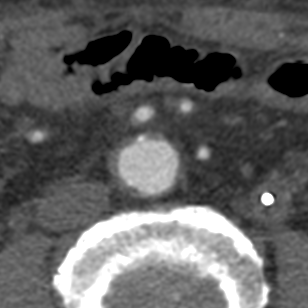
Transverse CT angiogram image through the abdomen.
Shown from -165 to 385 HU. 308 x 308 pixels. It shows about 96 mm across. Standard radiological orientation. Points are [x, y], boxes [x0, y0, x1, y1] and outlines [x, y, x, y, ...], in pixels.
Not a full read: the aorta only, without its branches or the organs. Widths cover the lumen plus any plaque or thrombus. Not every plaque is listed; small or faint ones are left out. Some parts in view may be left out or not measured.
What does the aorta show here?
Abdominal aorta outline [138, 132, 163, 134, 178, 156, 174, 184, 152, 200, 128, 198, 110, 180, 110, 149, 123, 136]: not aneurysmal, dissected or narrowed, about 22 mm across. Patent lumen: outline [145, 138, 164, 140, 178, 158, 174, 182, 165, 191, 151, 196, 143, 196, 135, 187, 126, 185, 116, 164, 122, 149, 133, 142, 143, 145]. Non-calcified wall material: outline [128, 134, 131, 143, 120, 149, 115, 164, 124, 184, 141, 195, 137, 199, 124, 196, 112, 184, 108, 169, 110, 150], on the right side, near 50 HU.